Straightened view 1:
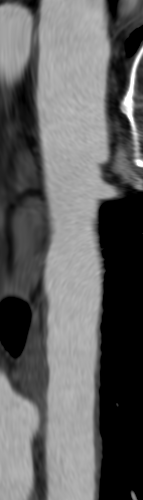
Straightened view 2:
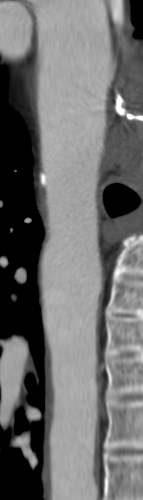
CT angiography: the aorta straightened along its center line, two perpendicular views.
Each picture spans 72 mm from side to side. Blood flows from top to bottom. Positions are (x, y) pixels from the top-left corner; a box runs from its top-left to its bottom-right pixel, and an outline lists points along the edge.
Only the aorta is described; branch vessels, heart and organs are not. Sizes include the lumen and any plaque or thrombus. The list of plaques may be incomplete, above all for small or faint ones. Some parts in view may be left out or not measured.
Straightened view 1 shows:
Aorta from the ascending part to the descending thoracic part outline (43, 0) (102, 0) (109, 42) (104, 90) (108, 152) (99, 165) (104, 191) (92, 224) (103, 289) (98, 321) (96, 499) (46, 499) (42, 491) (47, 459) (43, 431) (46, 315) (41, 313) (46, 261) (42, 255) (47, 253) (52, 230) (37, 105): single lumen, without dissection or stenosis; this cut does not show the true width, greatest width here about 34 mm. Non-calcified plaque or thrombus: (46, 372); (96, 410); outline (94, 423) (97, 424) (99, 436) (98, 458) (95, 457).
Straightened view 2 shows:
Aorta from the ascending part to the descending thoracic part outline (30, 0) (104, 0) (106, 6) (113, 73) (104, 101) (103, 150) (94, 201) (98, 261) (104, 275) (97, 324) (97, 499) (46, 499) (44, 487) (45, 331) (39, 258) (50, 235) (46, 188) (40, 182) (39, 41): borderline in width in the ascending part, below aneurysm size; no dissection or stenosis, up to about 36 mm wide on this picture. Non-calcified plaque or thrombus: (49, 413); (96, 472). Wall calcification: (43, 178).
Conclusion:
Borderline calibre of the ascending aorta. Atherosclerosis, with calcified plaque and non-calcified plaque or thrombus.